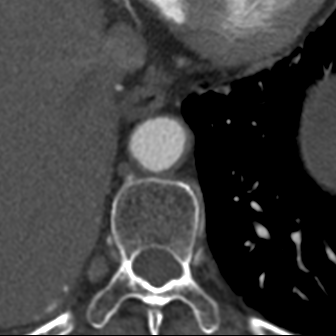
Transverse CT angiogram image through the aorta.
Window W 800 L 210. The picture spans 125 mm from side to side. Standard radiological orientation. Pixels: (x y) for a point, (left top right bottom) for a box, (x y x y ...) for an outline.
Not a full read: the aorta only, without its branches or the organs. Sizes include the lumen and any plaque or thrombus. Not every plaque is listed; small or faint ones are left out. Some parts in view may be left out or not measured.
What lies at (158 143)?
Lumen of the aorta.
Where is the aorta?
Outline (157 118 172 120 180 128 187 153 165 168 153 170 134 155 132 137 145 122).
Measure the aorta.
20 x 19 mm.
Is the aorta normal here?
Single lumen, without aneurysm or stenosis.
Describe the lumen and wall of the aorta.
Lumen: about 360 HU.